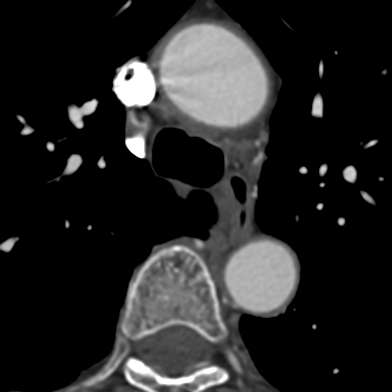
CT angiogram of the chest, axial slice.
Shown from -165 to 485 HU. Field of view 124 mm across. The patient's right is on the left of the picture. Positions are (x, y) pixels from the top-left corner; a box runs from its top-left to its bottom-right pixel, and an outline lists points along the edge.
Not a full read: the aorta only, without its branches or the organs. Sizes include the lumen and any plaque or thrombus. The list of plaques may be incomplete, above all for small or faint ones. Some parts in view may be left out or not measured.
FINDINGS
Ascending aorta (155, 22)-(268, 127): single lumen, without aneurysm or stenosis, about 30 mm wide, cut at a slant. Patent lumen: about 300 HU.
Descending thoracic aorta (223, 239)-(296, 312): not aneurysmal, dissected or narrowed, diameter about 24 mm.
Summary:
No aneurysm, dissection or stenosis here.